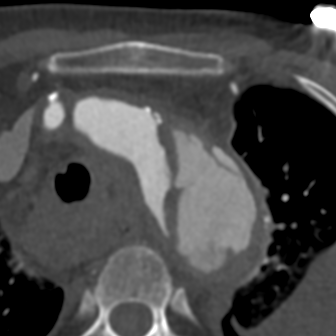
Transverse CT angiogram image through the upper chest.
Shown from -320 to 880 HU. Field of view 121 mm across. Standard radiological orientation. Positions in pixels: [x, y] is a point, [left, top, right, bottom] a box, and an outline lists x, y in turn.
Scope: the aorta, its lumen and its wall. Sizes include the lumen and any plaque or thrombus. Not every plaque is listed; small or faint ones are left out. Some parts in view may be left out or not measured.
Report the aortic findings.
Aortic arch: outline [92, 88, 170, 104, 177, 117, 187, 119, 208, 143, 237, 164, 265, 212, 263, 248, 246, 274, 230, 281, 209, 280, 173, 259, 155, 216, 145, 205, 132, 164, 97, 148, 73, 127, 62, 95]
- finding: partly dissected
- size: seen along its length, about 37 mm in width
- true lumen: outline [90, 95, 144, 106, 148, 112, 154, 113, 170, 186, 163, 199, 166, 235, 145, 205, 132, 164, 98, 148, 73, 127, 75, 103]
- false lumen: outline [174, 129, 198, 136, 209, 153, 213, 146, 222, 149, 237, 164, 256, 205, 256, 219, 248, 246, 237, 253, 229, 248, 222, 265, 209, 272, 190, 265, 182, 242, 177, 218, 177, 203, 182, 190, 169, 183, 177, 174], near 350 HU
- non-calcified wall material: outline [92, 88, 168, 103, 175, 117, 186, 119, 200, 133, 196, 135, 178, 128, 170, 131, 176, 155, 176, 169, 172, 171, 166, 148, 158, 136, 158, 127, 164, 120, 149, 105, 136, 105, 91, 93, 79, 98, 70, 113, 66, 111, 62, 103, 64, 93]; outline [172, 187, 179, 191, 174, 227, 176, 250, 187, 259, 192, 268, 190, 271, 175, 261, 163, 239, 169, 235, 164, 199]; outline [259, 205, 265, 213, 265, 227, 263, 248, 256, 264, 234, 280, 206, 278, 207, 273, 225, 263, 229, 251, 236, 255, 249, 246]